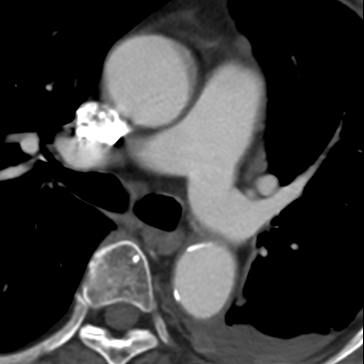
Axial CT angiogram image of the chest.
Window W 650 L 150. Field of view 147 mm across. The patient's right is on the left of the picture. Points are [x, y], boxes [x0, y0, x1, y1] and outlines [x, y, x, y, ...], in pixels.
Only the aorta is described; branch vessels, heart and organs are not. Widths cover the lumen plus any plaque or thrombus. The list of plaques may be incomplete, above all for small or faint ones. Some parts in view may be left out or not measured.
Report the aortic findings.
Ascending aorta [104, 35, 192, 127]: slightly wide (borderline), with no dissection or stenosis, about 37 mm across. Contrast-filled lumen: near 260 HU.
Descending aorta [173, 241, 235, 318]: single lumen, without aneurysm or stenosis, about 24 mm wide, cut at a slant. Calcified plaque: [176, 295], along the right posterior wall; [191, 248], on the anterior side.